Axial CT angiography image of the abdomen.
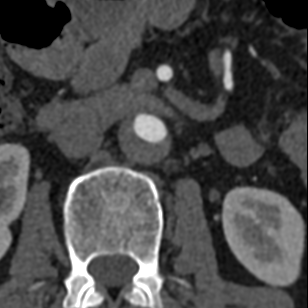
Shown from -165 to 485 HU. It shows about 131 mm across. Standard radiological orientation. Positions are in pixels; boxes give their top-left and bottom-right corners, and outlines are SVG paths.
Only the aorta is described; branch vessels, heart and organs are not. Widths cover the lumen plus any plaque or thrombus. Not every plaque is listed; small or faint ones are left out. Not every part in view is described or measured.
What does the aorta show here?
Abdominal aorta: outline M135 116H153L169 133L166 152L153 162H140L129 157L119 144L122 126Z
- finding: dissection, with two lumens
- size: 22 x 20 mm
- true lumen: outline M137 116H153L158 119L164 127L161 131L162 138L149 141L140 137L133 126Z, on the left anterior side
- false lumen: (x=139, y=148), on the right posterior side, near 60 HU